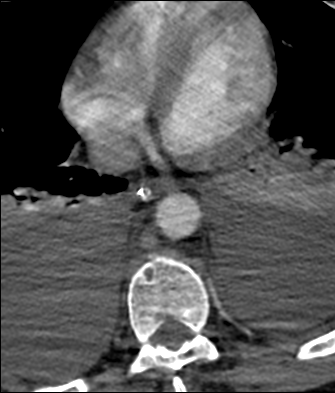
Axial CT angiogram image of the chest.
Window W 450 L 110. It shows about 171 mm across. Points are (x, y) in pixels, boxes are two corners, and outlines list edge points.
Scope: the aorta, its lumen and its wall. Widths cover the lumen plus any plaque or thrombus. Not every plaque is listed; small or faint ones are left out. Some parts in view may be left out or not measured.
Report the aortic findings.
Descending thoracic aorta (156, 194)-(199, 237): not aneurysmal, dissected or narrowed, about 23 mm across.